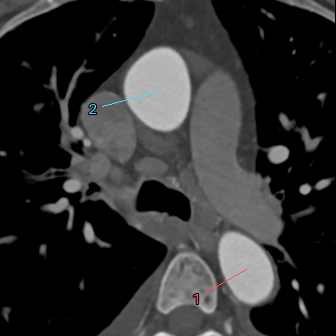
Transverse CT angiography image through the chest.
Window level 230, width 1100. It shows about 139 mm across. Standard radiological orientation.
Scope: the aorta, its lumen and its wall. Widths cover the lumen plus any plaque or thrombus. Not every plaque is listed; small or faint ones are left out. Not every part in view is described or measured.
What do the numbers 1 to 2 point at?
1. Lumen of the descending thoracic aorta.
2. Lumen of the ascending aorta.
No aneurysm, dissection or stenosis here.